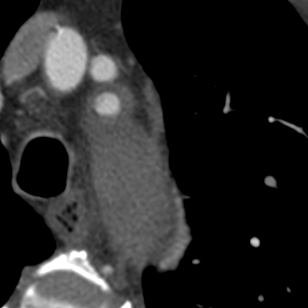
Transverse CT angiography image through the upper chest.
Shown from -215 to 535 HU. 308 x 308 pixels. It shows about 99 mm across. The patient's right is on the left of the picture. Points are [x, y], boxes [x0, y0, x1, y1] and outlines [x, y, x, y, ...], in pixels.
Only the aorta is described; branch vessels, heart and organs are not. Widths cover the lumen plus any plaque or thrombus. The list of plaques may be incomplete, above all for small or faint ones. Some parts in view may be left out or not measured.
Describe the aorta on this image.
Aortic arch: [83, 86, 169, 254]
- finding: dissected, though this cut is not the best view of it
- size: only partly in this plane
- true lumen: [108, 104], about 310 HU
- false lumen: [131, 184], near 60 HU